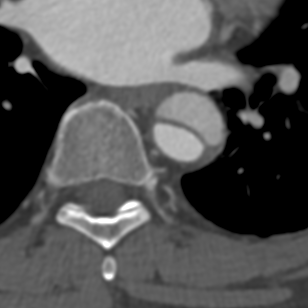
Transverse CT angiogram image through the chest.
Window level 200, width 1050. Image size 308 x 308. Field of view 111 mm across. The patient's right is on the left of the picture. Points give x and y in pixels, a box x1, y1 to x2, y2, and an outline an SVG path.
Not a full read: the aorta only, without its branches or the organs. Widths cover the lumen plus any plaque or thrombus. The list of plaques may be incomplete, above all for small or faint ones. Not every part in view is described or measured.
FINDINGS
Descending thoracic aorta x1=153 y1=92 x2=223 y2=165: dissected, with a true and a false lumen, diameter about 26 mm. True lumen: outline M156 123L174 125L178 131L181 128L189 131L191 138L203 143L201 155L191 161H179L165 154L153 138Z, on the right posterior side. False lumen: outline M182 92L204 95L218 111L222 136L217 145H206L204 137L191 124L167 119L157 113L165 99Z, on the anterior side, near 320 HU. Non-calcified plaque or thrombus: outline M207 146H218L219 152L210 161L196 165L194 161Z, on the left posterior side.
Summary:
Dissection of the descending thoracic aorta.